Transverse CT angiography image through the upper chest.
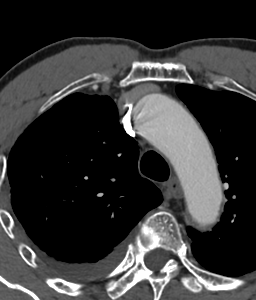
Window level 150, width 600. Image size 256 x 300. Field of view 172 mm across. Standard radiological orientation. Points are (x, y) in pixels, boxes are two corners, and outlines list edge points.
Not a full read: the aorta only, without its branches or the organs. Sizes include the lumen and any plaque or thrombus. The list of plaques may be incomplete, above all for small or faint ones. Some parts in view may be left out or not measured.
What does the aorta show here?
Aortic arch: outline (152, 94) (165, 96) (177, 103) (191, 117) (206, 140) (215, 165) (221, 195) (217, 214) (211, 222) (200, 222) (192, 215) (188, 207) (181, 180) (171, 160) (148, 139) (136, 131) (135, 107) (141, 99)
- finding: single lumen, without aneurysm or stenosis
- size: seen along its length, about 31 mm in width